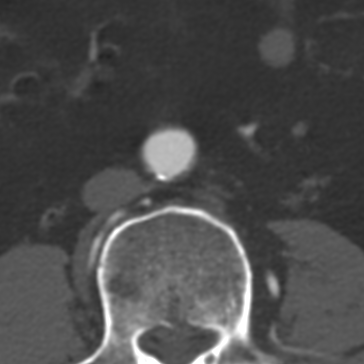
Axial CT angiography image of the abdomen.
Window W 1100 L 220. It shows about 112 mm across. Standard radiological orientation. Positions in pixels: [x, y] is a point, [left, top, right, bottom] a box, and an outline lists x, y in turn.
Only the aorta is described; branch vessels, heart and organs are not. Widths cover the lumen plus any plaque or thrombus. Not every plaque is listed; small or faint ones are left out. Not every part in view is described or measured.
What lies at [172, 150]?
Lumen of the abdominal aorta.
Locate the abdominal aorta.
Outline [165, 128, 180, 128, 194, 142, 194, 162, 174, 182, 157, 180, 149, 173, 143, 158, 145, 141].
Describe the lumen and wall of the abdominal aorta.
Lumen: about 470 HU.
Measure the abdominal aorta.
17 x 16 mm.
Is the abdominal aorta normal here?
No aneurysm, dissection or stenosis.